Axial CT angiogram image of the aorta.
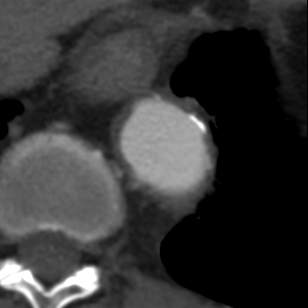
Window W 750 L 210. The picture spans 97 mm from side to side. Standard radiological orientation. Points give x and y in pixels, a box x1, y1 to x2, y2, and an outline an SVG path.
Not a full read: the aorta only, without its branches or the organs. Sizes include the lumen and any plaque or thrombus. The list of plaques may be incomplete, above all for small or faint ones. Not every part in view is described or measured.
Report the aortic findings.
[{"segment": "aorta", "location": "x1=117 y1=95 x2=216 y2=205", "finding": "no aneurysm, dissection or stenosis", "size": "short axis about 29 mm (oblique cut)", "lumen": "outline M147 101L173 106L202 133L203 172L187 188H160L142 179L125 157L121 145L125 125L136 108Z", "non-calcified wall material": "(x=127, y=113), on the right anterior side; (x=181, y=197), along the posterior wall; (x=209, y=146), on the left side", "wall calcification": "(x=200, y=125), along the left anterior wall"}]